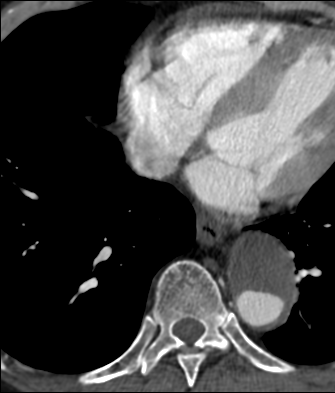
Axial CT angiography image of the chest.
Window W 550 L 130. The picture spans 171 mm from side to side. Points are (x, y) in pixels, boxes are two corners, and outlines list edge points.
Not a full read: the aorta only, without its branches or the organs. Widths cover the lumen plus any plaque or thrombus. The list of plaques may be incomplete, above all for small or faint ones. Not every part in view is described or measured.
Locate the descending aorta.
(231, 236)-(291, 328).
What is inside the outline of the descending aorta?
True lumen: outline (246, 291) (268, 293) (278, 297) (282, 301) (279, 314) (261, 324) (249, 323) (242, 316) (237, 305) (238, 298), on the posterior side, about 240 HU. Non-calcified wall material: (260, 264), on the anterior side, near 30 HU.
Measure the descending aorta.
About 31 mm wide, cut at a slant.
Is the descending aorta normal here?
Dissected segment.